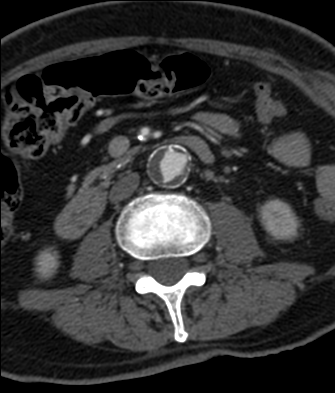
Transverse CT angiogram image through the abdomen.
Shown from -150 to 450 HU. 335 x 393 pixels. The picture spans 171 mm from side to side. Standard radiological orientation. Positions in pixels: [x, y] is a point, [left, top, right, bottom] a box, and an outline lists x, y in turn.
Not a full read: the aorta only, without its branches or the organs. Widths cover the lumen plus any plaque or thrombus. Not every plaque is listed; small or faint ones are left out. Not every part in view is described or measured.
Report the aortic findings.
Abdominal aorta: [149, 145, 189, 186]
- finding: stenosis
- size: diameter about 22 mm
- contrast-filled lumen: [172, 164], 40% of the cross-section
- non-calcified plaque or thrombus: outline [162, 149, 165, 151, 159, 161, 159, 167, 164, 180, 160, 182, 152, 176, 149, 163, 153, 156], on the right side; [177, 178], on the left posterior side